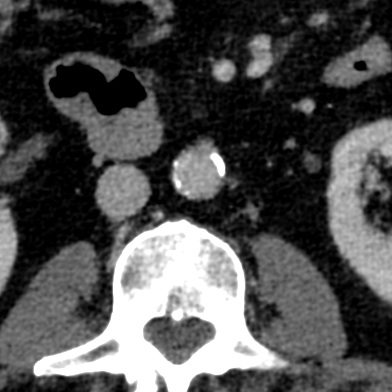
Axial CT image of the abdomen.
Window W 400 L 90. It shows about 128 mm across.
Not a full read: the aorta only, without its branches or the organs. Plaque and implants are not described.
The image passes through the abdominal aorta.
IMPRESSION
Venous phase. The aortic blood measures about 140 HU. No aneurysm or dissection.